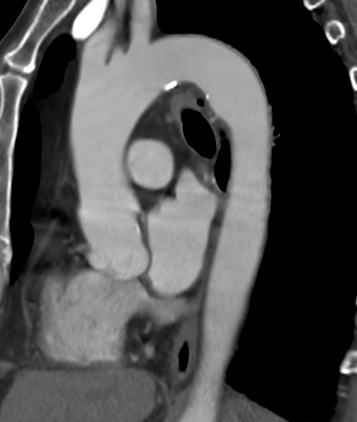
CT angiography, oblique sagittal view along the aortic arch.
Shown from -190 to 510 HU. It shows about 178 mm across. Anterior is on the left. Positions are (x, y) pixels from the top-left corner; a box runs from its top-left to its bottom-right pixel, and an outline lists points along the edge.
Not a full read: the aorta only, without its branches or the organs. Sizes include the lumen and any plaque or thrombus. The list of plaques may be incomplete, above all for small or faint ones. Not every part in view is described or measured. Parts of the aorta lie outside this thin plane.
Findings:
Aorta from the ascending part to the descending thoracic part (71, 38)-(271, 421): not aneurysmal, dissected or narrowed, greatest width here about 34 mm. Non-calcified wall material: (267, 172); (267, 200). Calcified plaque: (137, 230); (173, 84); (207, 96).
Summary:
No aneurysm, dissection or stenosis here. Atherosclerosis, with calcified plaque and non-calcified plaque or thrombus.